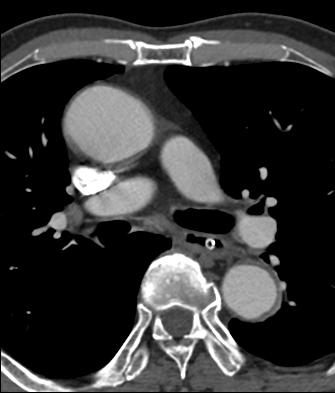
Transverse CT angiography image through the chest.
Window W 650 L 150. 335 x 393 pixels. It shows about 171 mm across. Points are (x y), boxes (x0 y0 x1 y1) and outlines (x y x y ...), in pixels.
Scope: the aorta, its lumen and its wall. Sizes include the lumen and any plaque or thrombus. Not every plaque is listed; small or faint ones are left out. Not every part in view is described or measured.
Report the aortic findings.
Ascending aorta outline (95 86 107 86 134 98 150 117 152 134 148 143 117 163 91 163 83 159 69 143 67 129 69 109 81 93): mild dilatation, measuring 44 by 40 mm.
Descending thoracic aorta outline (243 259 258 259 265 262 278 276 278 300 265 315 238 316 225 305 221 296 221 281 225 272 234 263): no aneurysm, dissection or stenosis, about 30 mm across. Patent lumen: (249 290). Non-calcified plaque or thrombus: outline (243 259 258 259 267 263 277 274 279 287 276 288 269 274 258 266 237 265 231 267), on the left anterior side.